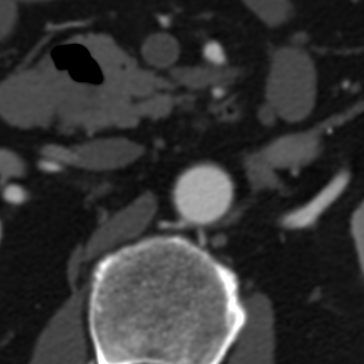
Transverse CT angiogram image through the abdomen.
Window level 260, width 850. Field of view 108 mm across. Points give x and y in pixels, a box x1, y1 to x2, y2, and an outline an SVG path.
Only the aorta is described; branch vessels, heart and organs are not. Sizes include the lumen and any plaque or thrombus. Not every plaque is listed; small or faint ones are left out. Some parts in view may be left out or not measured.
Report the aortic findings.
Abdominal aorta outline M201 164L216 166L229 176L231 201L212 222L185 224L176 206V184L185 171Z: no aneurysm, dissection or stenosis, about 18 mm across.